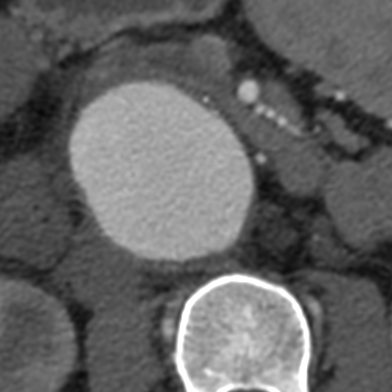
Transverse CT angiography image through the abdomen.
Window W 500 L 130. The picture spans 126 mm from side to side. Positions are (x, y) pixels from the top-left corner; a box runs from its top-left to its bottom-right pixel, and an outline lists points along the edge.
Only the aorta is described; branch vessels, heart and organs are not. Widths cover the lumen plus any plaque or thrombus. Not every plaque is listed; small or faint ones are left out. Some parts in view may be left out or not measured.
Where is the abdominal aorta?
Outline (117, 78) (168, 78) (191, 88) (242, 141) (250, 166) (252, 197) (242, 228) (218, 254) (198, 262) (155, 262) (132, 254) (114, 244) (96, 226) (88, 207) (71, 184) (63, 166) (65, 126) (71, 114) (91, 94).
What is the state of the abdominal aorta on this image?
Aneurysmal dilatation.
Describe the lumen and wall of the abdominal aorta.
Patent lumen: near 200 HU. Non-calcified wall material: outline (117, 78) (124, 78) (125, 83) (109, 89) (81, 109) (81, 118) (70, 135) (72, 174) (67, 175) (63, 166) (63, 132) (71, 114) (103, 84), along the right anterior wall; outline (174, 82) (191, 88) (201, 101) (191, 100) (173, 86), on the anterior side.
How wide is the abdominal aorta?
Short axis about 54 mm (oblique cut).